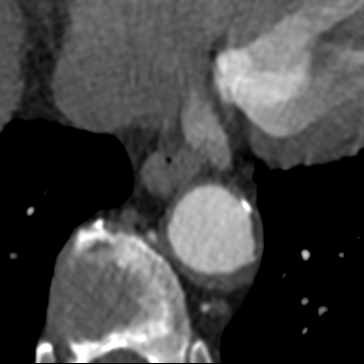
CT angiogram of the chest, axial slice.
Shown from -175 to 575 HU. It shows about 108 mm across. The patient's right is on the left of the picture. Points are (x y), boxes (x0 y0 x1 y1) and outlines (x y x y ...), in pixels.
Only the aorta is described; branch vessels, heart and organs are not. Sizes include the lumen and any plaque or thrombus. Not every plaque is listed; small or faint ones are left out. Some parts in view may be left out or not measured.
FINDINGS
Descending aorta (162 177 263 289): wider than usual, 34 x 28 mm. Lumen: outline (199 186 224 188 239 201 247 218 254 243 252 254 244 252 242 263 228 273 192 268 174 252 169 240 169 223 178 202). Non-calcified wall material: outline (199 177 224 179 237 192 231 194 220 185 199 185 173 206 171 200 176 193), on the anterior side; outline (191 268 206 274 228 274 238 268 246 277 228 289 211 289 188 273), along the posterior wall; outline (254 221 263 225 259 258 253 254 255 243 250 223), on the left side. Wall calcification: (246 206), on the left anterior side.
Summary:
Mild dilatation of the descending aorta. Atherosclerosis, with calcified and non-calcified wall material.